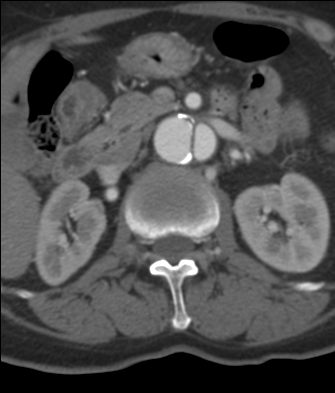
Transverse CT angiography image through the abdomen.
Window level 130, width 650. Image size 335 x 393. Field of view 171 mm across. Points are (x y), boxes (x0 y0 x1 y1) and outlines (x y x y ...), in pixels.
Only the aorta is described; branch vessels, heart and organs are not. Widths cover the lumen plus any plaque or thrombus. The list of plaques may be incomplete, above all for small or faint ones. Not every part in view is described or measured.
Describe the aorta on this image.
Abdominal aorta (155 113 215 163): dissection, with two lumens, 32 x 25 mm. True lumen: (204 142), on the left side, about 280 HU. False lumen: outline (173 117 185 118 191 133 190 147 178 158 173 156 171 161 167 161 156 150 155 133 165 119), on the right side, near 270 HU. Wall calcification: (180 116), on the anterior side; (188 157), along the posterior wall.